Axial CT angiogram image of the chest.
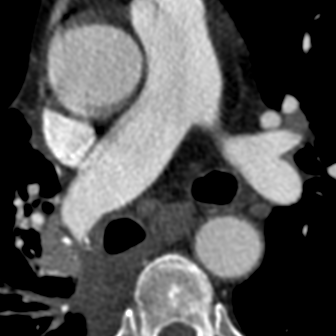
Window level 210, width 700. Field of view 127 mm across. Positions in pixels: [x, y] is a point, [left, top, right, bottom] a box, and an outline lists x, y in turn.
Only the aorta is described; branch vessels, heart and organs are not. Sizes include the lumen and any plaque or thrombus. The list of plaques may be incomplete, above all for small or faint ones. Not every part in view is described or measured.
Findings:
Proximal ascending aorta outline [84, 26, 105, 26, 121, 31, 128, 37, 139, 53, 139, 76, 119, 98, 94, 105, 87, 114, 80, 114, 73, 112, 59, 98, 51, 83, 50, 51, 57, 37]: no aneurysm, dissection or stenosis, diameter about 34 mm.
Descending aorta outline [223, 218, 243, 221, 258, 239, 258, 255, 253, 264, 233, 275, 220, 275, 211, 270, 197, 250, 197, 237, 202, 229, 210, 221]: single lumen, without aneurysm or stenosis, measuring 24 by 22 mm.
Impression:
No aneurysm, dissection or stenosis here.